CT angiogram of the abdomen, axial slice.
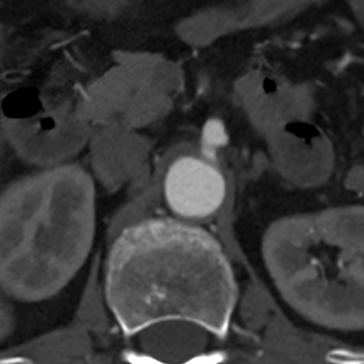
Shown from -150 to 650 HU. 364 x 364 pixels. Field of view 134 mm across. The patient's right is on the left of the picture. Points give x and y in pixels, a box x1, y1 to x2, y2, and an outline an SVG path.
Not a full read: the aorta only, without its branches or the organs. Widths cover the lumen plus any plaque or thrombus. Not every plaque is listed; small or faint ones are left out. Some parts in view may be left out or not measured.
Findings:
Abdominal aorta x1=165 y1=153 x2=224 y2=216: no aneurysm, dissection or stenosis, about 23 mm across.
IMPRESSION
No aneurysm, dissection or stenosis here.